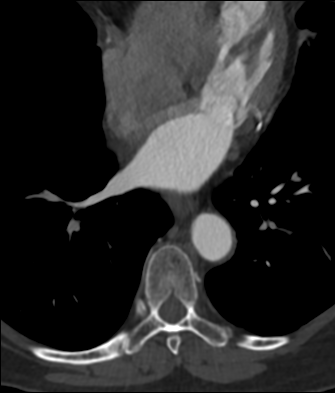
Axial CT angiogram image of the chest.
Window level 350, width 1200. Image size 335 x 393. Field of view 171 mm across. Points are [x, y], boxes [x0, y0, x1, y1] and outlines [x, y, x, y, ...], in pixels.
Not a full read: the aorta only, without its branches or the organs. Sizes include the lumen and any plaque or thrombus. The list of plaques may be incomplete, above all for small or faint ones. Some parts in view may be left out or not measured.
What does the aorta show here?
Descending aorta: [191, 214, 231, 260]
- finding: single lumen, without aneurysm or stenosis
- size: short axis about 20 mm (oblique cut)
- lumen: about 520 HU